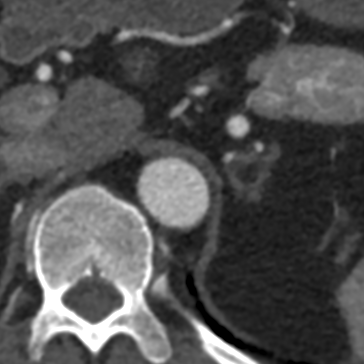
Transverse CT angiogram image through the aorta.
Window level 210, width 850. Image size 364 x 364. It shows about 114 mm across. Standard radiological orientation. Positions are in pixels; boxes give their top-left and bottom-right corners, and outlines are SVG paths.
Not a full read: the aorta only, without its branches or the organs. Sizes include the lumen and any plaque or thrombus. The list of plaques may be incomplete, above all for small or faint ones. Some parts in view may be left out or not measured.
Findings:
Aorta x1=138 y1=158 x2=208 y2=226: normal, measuring 24 by 20 mm. Patent lumen: about 360 HU.
IMPRESSION
Normal aorta here.